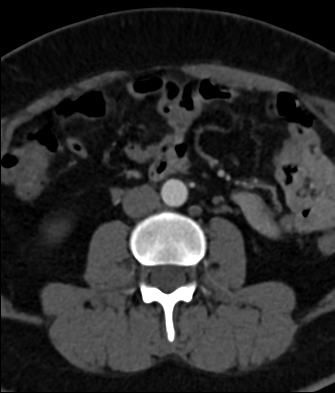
Transverse CT angiogram image through the abdomen.
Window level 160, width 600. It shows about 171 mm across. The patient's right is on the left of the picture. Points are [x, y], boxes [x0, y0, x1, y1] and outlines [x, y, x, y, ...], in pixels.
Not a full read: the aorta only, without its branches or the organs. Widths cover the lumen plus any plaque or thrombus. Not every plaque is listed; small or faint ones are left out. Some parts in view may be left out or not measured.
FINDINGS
Abdominal aorta [161, 179, 186, 206]: normal, about 14 mm across. Lumen: about 240 HU.
IMPRESSION
Normal aorta here.